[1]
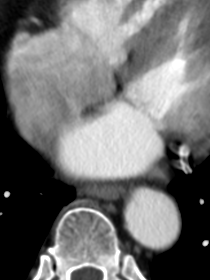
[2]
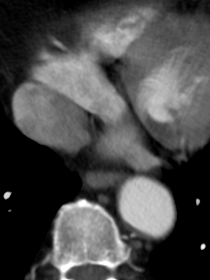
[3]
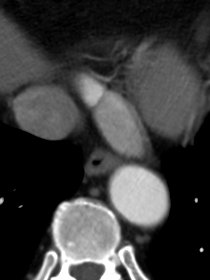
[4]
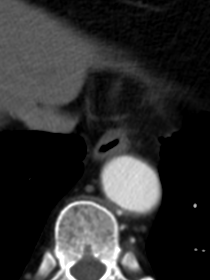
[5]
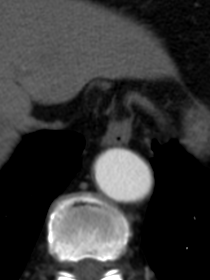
Axial CT angiography series of the aorta from top to bottom.
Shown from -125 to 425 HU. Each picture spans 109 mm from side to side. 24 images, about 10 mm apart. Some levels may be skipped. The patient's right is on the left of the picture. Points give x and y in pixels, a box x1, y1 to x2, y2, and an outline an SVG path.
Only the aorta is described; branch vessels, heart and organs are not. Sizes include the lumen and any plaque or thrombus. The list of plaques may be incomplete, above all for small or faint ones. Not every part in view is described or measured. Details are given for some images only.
Image 4. Descending thoracic aorta outline M122 156L135 158L145 163L156 175L158 197L153 206L143 214L124 215L120 213L113 208L104 191L103 171L105 166L112 159Z: single lumen, without aneurysm or stenosis, about 28 mm wide, cut at a slant. Non-calcified wall material: (x=123, y=211), along the posterior wall.
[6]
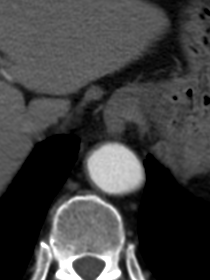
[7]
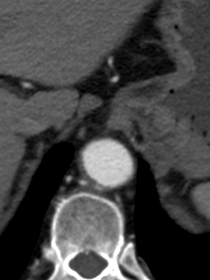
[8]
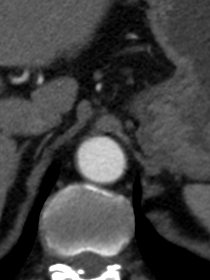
Image 6. Aorta outline M109 143L121 144L134 154L139 162L142 179L134 188L122 192H108L99 187L91 178L88 170V158L101 145Z: no aneurysm, dissection or stenosis, measuring 29 by 25 mm.
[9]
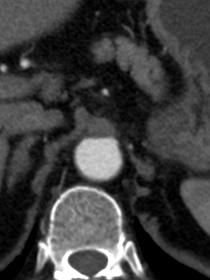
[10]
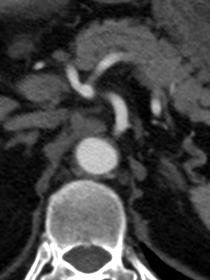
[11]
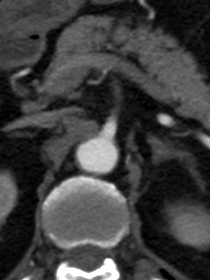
Image 11. Aorta outline M97 135L108 136L116 142L118 146L117 161L107 171L83 170L75 161V151L80 143Z: no aneurysm, dissection or stenosis, 24 x 19 mm.
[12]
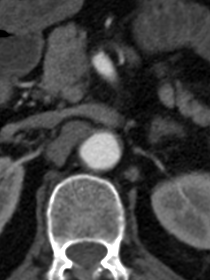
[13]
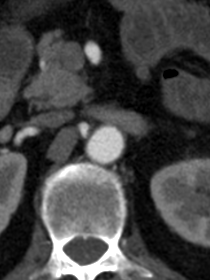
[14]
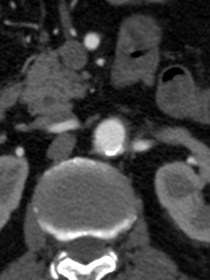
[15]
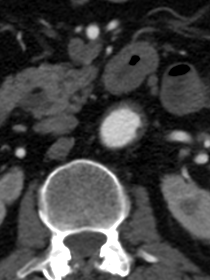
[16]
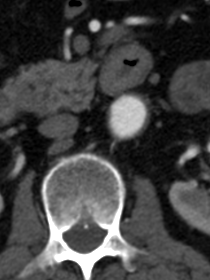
Image 12. Aorta outline M99 128L111 130L120 138L122 152L120 158L108 169L93 171L82 164L78 156V147L89 132Z: single lumen, without aneurysm or stenosis, measuring 24 by 21 mm. Lumen: (x=100, y=150).
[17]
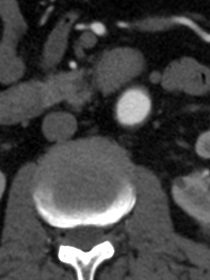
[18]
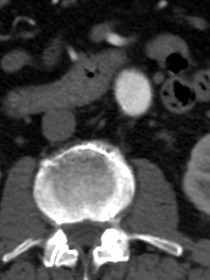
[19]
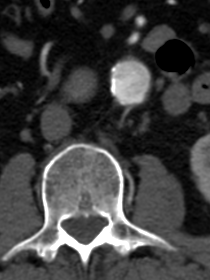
Image 19. Abdominal aorta outline M126 56H136L144 62L152 79V92L142 102L122 105L110 90V78L112 69Z: not aneurysmal, dissected or narrowed, short axis about 22 mm (oblique cut). Lumen: (x=131, y=83). Non-calcified wall material: (x=132, y=58), on the anterior side; (x=149, y=92), on the left posterior side. Wall calcification: (x=113, y=87), along the right posterior wall.
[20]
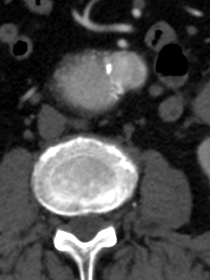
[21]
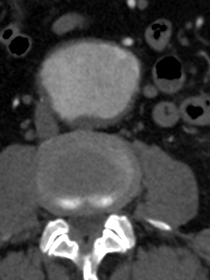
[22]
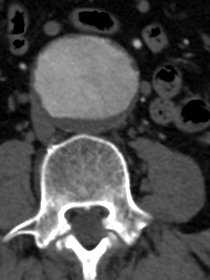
Image 21. Abdominal aorta outline M71 40H89L110 44L129 53L138 64L135 91L130 104L118 116L103 125L79 126L66 121L46 102L42 94L40 71L44 60L57 46Z: aneurysmal, about 45 mm wide, cut at a slant. Non-calcified wall material: (x=64, y=46), on the right anterior side; (x=88, y=120), on the posterior side.
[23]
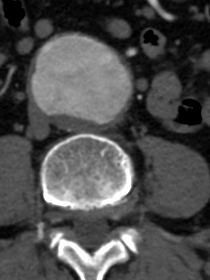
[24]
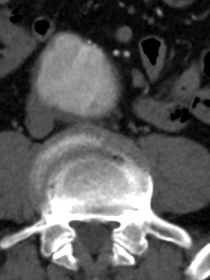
Image 23. Abdominal aorta outline M70 34L87 35L104 40L121 55L129 72L130 92L121 112L111 122L94 130H70L53 122L35 101L31 89V76L35 71V61L39 50L53 38Z: aneurysmal, about 51 mm across. Non-calcified wall material: (x=73, y=123), on the posterior side; (x=120, y=58), on the left anterior side.
IMPRESSION
Aneurysm of the abdominal aorta, seen from images 20 to 24, widest on image 23 (short axis about 50 mm). Calcified plaque and non-calcified plaque or thrombus.